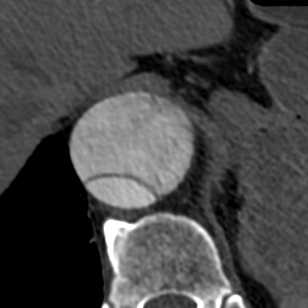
Transverse CT angiogram image through the aorta.
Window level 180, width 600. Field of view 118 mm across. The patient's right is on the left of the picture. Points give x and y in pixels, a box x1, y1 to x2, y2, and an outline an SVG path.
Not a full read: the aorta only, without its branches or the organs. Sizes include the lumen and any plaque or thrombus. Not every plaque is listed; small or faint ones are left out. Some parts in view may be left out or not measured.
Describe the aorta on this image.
Aorta x1=71 y1=92 x2=191 y2=207: aneurysm with dissection, diameter about 45 mm. True lumen: outline M106 176L135 180L148 188L155 200L145 207L110 205L94 196L86 186L90 180Z, along the posterior wall, about 290 HU. False lumen: (x=129, y=137), near 230 HU.